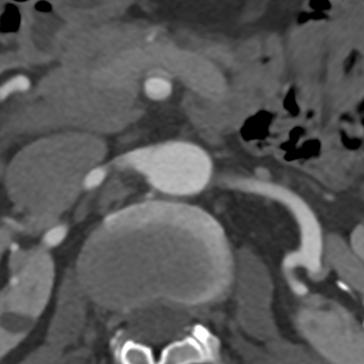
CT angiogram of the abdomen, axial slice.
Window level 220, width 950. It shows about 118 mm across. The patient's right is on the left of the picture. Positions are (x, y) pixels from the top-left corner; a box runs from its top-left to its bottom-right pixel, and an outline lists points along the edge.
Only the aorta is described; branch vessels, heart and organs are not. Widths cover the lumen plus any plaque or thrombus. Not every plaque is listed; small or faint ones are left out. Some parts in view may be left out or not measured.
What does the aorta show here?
Abdominal aorta (140, 142)-(209, 194): not aneurysmal, dissected or narrowed, about 17 mm wide, cut at a slant.